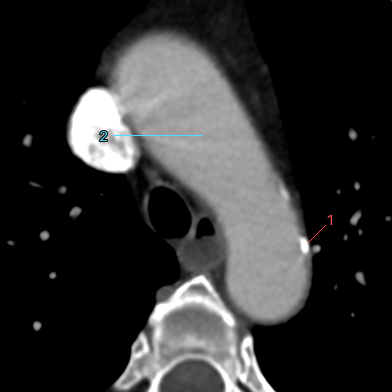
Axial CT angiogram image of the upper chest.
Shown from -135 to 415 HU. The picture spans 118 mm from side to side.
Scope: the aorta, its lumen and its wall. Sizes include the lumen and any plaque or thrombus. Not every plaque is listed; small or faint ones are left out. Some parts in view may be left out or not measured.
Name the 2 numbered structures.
1. Calcified plaque in the aortic arch.
2. Contrast-filled lumen of the aortic arch.
No dissection or stenosis here. Atherosclerosis, with aortic wall calcification.